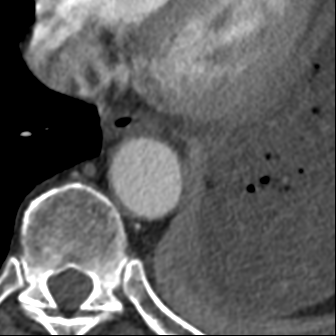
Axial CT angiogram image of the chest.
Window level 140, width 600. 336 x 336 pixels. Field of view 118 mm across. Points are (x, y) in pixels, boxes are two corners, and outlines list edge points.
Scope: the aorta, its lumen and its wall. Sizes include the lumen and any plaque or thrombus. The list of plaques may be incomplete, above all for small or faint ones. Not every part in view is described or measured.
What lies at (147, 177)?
Patent lumen of the descending aorta.
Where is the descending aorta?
(112, 139)-(180, 215).
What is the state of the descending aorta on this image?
Single lumen, without aneurysm or stenosis.
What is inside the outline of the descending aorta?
Patent lumen: about 230 HU.
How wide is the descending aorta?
28 x 24 mm.